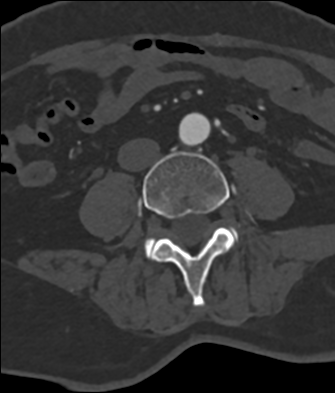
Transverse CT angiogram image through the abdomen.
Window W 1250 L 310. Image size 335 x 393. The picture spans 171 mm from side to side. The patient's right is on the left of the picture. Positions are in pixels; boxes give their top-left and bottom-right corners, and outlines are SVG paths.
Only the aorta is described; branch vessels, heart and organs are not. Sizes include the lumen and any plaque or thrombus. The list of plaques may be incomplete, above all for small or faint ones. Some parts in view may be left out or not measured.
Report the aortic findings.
Abdominal aorta outline M190 114L202 115L209 124L206 136L197 143H186L179 133L182 121Z: not aneurysmal, dissected or narrowed, 16 x 15 mm. Patent lumen: near 470 HU.